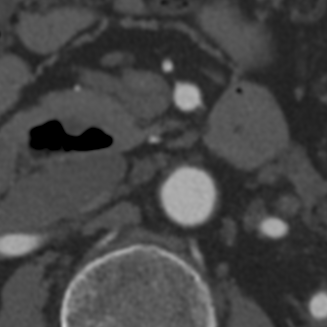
CT angiogram of the abdomen, axial slice.
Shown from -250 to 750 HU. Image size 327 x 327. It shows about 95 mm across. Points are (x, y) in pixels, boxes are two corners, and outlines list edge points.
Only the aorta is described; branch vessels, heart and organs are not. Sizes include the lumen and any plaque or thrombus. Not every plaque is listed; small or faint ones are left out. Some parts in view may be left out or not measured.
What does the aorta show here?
Abdominal aorta (162, 168)-(214, 220): single lumen, without aneurysm or stenosis, diameter about 16 mm. Lumen: near 420 HU.